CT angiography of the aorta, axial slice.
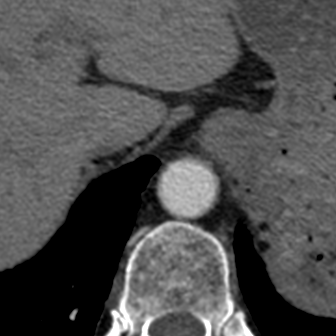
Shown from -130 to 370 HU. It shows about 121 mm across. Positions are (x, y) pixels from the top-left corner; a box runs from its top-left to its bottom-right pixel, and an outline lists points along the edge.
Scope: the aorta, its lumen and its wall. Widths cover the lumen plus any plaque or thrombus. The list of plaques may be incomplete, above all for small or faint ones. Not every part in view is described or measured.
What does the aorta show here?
Aorta: (163, 162)-(214, 215)
- finding: not aneurysmal, dissected or narrowed
- size: about 19 mm across
- patent lumen: about 220 HU